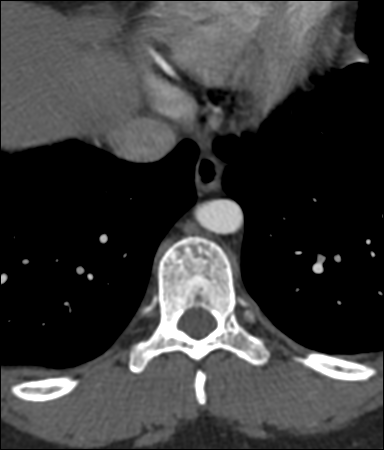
Transverse CT angiography image through the aorta.
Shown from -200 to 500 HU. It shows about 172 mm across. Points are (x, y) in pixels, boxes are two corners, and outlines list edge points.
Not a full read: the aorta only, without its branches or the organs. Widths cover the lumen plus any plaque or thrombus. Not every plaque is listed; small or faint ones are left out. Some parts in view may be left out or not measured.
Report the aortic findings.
Aorta: (198, 201)-(240, 231)
- finding: unremarkable
- size: about 14 mm wide, cut at a slant
- contrast-filled lumen: near 330 HU